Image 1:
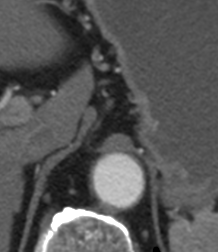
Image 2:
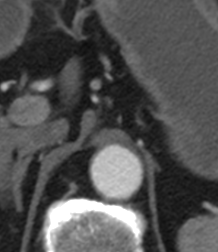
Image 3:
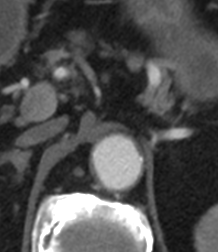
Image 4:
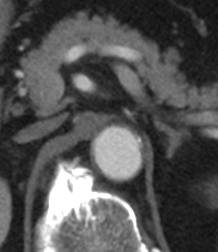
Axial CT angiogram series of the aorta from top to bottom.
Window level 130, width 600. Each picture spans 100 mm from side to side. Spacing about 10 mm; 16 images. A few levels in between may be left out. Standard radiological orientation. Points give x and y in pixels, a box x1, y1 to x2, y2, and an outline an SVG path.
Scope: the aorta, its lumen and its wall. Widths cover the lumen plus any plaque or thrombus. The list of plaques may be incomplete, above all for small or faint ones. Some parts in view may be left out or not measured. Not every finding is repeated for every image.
Image 1. Aorta outline M110 155L128 157L141 173L139 194L129 204L117 205L104 201L95 188L98 164Z: single lumen, without aneurysm or stenosis, 24 x 22 mm.
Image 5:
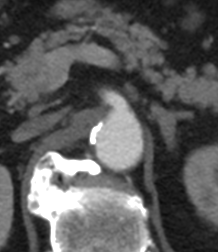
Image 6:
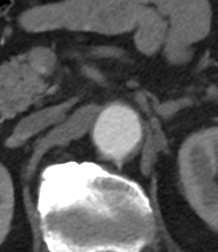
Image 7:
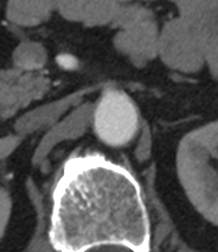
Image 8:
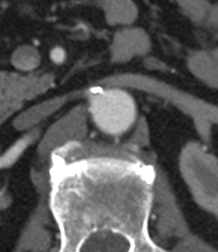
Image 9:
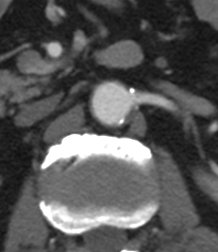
Image 6. Abdominal aorta outline M110 107L127 108L138 122L139 148L130 159L114 160L97 143L95 128L101 114Z: no aneurysm, dissection or stenosis, about 23 mm across. Non-calcified plaque or thrombus: (x=128, y=155), on the left posterior side.
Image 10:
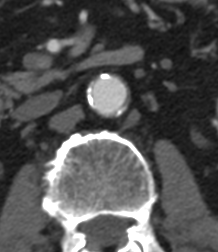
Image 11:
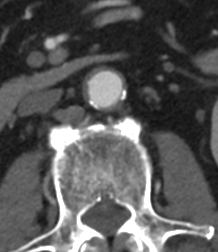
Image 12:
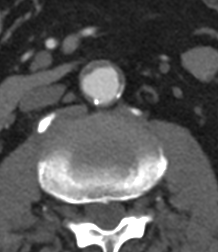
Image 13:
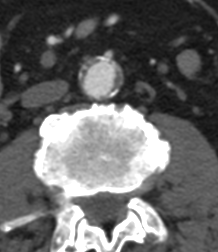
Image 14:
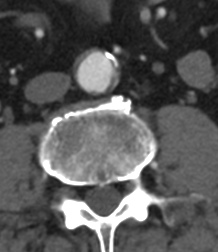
Image 11. Abdominal aorta outline M94 68L113 69L125 78L126 96L113 109L98 110L82 97L83 81Z: not aneurysmal, dissected or narrowed, 21 x 20 mm. Lumen: (x=105, y=89). Non-calcified plaque or thrombus: (x=88, y=79), on the right anterior side. Calcified plaque: (x=91, y=102), along the right posterior wall; (x=124, y=93), along the left wall.
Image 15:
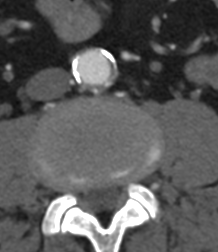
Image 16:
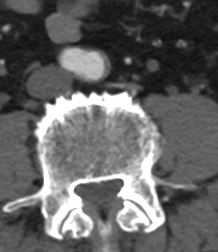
Image 16. Left iliac artery (x=98, y=69): no dissection or stenosis seen.
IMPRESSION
No aneurysm, dissection or stenosis on these images. Atherosclerosis, with calcified and non-calcified wall material.